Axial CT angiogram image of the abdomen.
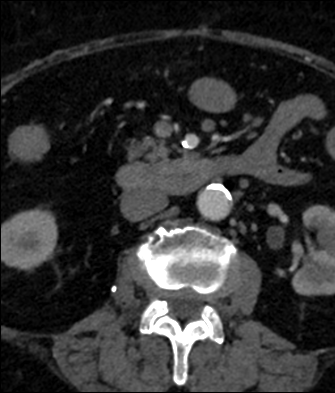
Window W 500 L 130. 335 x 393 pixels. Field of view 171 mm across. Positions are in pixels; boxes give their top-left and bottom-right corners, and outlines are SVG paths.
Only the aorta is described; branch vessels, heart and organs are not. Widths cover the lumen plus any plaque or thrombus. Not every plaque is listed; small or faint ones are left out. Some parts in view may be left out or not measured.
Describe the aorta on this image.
Abdominal aorta outline M210 183H220L231 195L230 208L218 219L207 218L198 209V195Z: not aneurysmal, dissected or narrowed, 19 x 17 mm. Contrast-filled lumen: outline M204 189L219 190L228 200V211L218 219H211L200 211L198 200Z, about 200 HU. Wall calcification: (x=220, y=187), on the left anterior side.